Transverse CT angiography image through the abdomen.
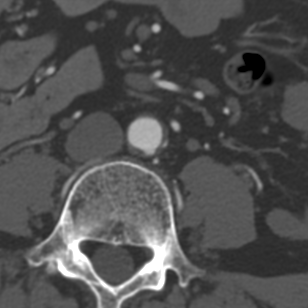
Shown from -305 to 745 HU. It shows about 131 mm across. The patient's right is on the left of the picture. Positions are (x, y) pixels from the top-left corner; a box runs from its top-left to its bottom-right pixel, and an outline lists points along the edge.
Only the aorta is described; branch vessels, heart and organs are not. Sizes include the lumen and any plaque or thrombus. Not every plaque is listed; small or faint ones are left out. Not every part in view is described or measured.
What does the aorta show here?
Abdominal aorta (129, 118)-(161, 151): not aneurysmal, dissected or narrowed, 15 x 14 mm. Patent lumen: near 410 HU.